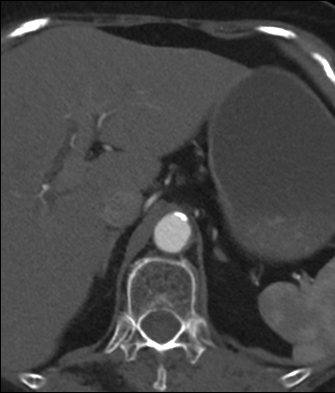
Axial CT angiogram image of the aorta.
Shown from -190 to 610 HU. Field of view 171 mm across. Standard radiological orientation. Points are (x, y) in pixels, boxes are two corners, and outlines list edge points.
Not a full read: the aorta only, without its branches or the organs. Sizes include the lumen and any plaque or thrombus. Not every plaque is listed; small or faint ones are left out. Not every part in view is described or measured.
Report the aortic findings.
Aorta: (156, 216)-(189, 251)
- finding: not aneurysmal, dissected or narrowed
- size: about 18 mm across
- lumen: about 360 HU